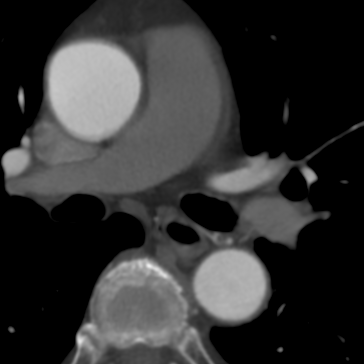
CT angiogram of the chest, axial slice.
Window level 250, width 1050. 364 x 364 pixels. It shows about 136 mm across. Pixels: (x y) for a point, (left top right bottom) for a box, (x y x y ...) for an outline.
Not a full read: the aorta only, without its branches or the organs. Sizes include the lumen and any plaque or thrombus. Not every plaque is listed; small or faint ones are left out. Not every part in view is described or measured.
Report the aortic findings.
Ascending aorta: (47 42 140 141)
- finding: borderline calibre; not dissected or narrowed
- size: measuring 38 by 35 mm
Descending aorta: (195 250 265 319)
- finding: unremarkable
- size: 27 x 26 mm
- lumen: about 440 HU